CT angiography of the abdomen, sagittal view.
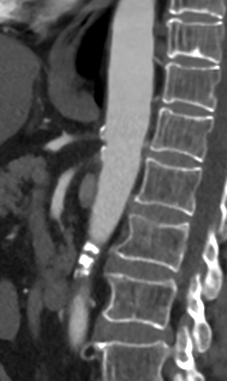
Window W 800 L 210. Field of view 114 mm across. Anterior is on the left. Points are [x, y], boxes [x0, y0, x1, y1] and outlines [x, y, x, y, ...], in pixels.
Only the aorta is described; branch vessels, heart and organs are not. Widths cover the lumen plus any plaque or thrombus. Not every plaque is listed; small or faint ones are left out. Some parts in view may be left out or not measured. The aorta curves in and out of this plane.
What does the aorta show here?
Aorta from the descending thoracic part to the abdominal part outline [121, 0, 153, 0, 155, 10, 147, 142, 116, 224, 97, 243, 101, 252, 89, 269, 92, 274, 83, 275, 76, 271, 83, 269, 80, 257, 93, 240, 91, 220, 103, 168, 91, 159, 101, 154, 106, 142, 98, 135, 107, 118, 113, 24]: single lumen, without aneurysm or stenosis, up to about 22 mm wide on this picture. Non-calcified plaque or thrombus: [97, 160]. Calcified plaque: [85, 261]; [102, 129]; [103, 148].
Abdominal aorta outline [76, 279, 89, 280, 88, 289, 92, 297, 82, 299, 85, 327, 79, 340, 74, 340, 71, 335, 75, 299, 70, 290]: single lumen, without aneurysm or stenosis, cut off-center by this plane. Contrast-filled lumen: outline [78, 295, 82, 298, 84, 305, 85, 327, 81, 338, 74, 340, 71, 335, 71, 320, 75, 308, 74, 300]. Non-calcified plaque or thrombus: [81, 287].